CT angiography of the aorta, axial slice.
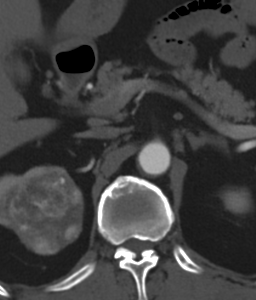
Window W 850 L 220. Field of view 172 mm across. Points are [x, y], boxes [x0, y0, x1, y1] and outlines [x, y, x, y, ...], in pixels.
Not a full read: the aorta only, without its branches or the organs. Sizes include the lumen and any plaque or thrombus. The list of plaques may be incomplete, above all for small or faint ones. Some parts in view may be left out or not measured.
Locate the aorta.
[138, 142, 170, 174].
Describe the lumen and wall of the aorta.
Lumen: about 360 HU.
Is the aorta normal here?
Single lumen, without aneurysm or stenosis.
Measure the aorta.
Measuring 23 by 22 mm.